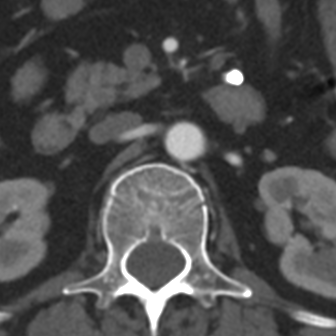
CT angiogram of the abdomen, axial slice.
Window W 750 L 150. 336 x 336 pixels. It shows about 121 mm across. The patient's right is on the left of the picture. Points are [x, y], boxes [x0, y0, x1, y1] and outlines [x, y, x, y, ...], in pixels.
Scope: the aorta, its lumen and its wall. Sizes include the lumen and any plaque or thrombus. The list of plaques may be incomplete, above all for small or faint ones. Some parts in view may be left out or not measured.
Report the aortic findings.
Abdominal aorta: [165, 122, 204, 160]
- finding: no aneurysm, dissection or stenosis
- size: measuring 15 by 14 mm
- lumen: near 350 HU